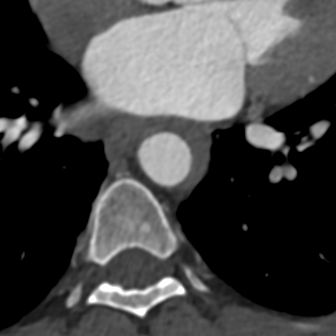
Transverse CT angiogram image through the chest.
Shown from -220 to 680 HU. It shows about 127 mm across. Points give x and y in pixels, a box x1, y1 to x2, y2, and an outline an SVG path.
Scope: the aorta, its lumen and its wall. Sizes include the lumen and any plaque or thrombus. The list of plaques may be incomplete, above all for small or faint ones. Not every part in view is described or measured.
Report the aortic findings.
Descending aorta x1=138 y1=119 x2=208 y2=187: non-enhancing wall thickening beside the lumen, measuring 27 by 26 mm. Contrast-filled lumen: outline M156 133H174L190 149L189 172L174 185L154 182L141 167L138 149L146 138Z, on the right posterior side, taking 60% of the vessel's area. Wall thickening: outline M165 119L188 120L203 133L208 144L206 167L193 182L183 187L178 184L191 169L188 144L174 132L146 134L154 124Z, on the left anterior side, near 60 HU.